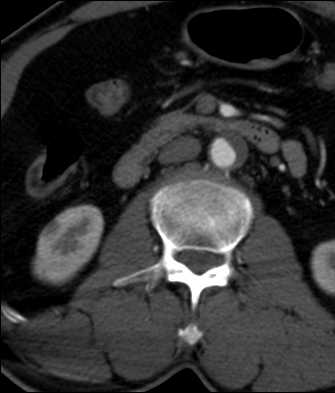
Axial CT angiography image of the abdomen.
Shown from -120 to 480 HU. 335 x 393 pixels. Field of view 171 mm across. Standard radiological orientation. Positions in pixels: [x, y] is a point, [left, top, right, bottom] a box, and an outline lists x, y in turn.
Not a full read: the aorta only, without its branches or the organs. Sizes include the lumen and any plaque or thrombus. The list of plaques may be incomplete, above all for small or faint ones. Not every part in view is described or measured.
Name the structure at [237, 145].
Wall thickening in the abdominal aorta.
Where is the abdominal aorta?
Outline [223, 131, 233, 132, 247, 147, 247, 158, 238, 167, 223, 169, 208, 160, 208, 147, 212, 140].
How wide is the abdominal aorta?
Measuring 21 by 20 mm.
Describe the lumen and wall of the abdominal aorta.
Patent lumen: [222, 154], on the right side, 40% of the cross-section. Wall thickening: outline [223, 131, 233, 132, 247, 147, 247, 158, 238, 167, 227, 168, 233, 163, 236, 154, 223, 138, 217, 137], along the left wall, about 40 HU.
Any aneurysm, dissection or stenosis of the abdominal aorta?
Non-enhancing wall thickening beside a narrowed lumen.